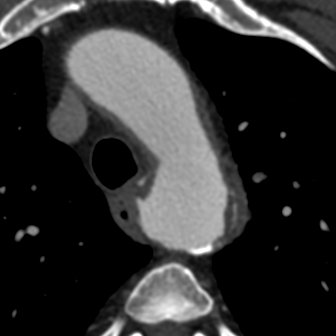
CT angiogram of the upper chest, axial slice.
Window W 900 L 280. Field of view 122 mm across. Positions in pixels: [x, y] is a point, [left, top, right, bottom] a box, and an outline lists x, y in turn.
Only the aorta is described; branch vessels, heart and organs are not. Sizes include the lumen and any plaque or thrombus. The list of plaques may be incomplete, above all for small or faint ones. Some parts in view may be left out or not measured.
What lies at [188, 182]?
Contrast-filled lumen of the aortic arch.
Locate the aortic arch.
Outline [99, 32, 125, 32, 155, 45, 177, 65, 187, 82, 194, 116, 226, 188, 226, 243, 218, 251, 199, 257, 181, 255, 151, 238, 136, 223, 140, 205, 132, 195, 132, 186, 140, 174, 157, 172, 162, 160, 122, 116, 97, 101, 71, 73, 69, 59, 73, 47].
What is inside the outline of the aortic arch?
Contrast-filled lumen: near 410 HU. Calcified plaque: [201, 250].
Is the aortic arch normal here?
Partly aneurysmal.
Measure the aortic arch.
Cut lengthwise, about 31 mm wide.